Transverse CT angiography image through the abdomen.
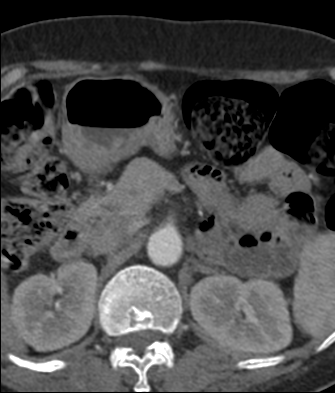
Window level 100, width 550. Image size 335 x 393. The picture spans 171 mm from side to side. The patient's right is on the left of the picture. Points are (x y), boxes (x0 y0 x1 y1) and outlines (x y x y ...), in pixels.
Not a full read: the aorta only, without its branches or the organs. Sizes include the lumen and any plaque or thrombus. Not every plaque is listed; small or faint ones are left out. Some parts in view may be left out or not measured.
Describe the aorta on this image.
[{"segment": "abdominal aorta", "location": "(148 229 180 264)", "finding": "single lumen, without aneurysm or stenosis", "size": "18 x 17 mm", "lumen": "near 210 HU"}]